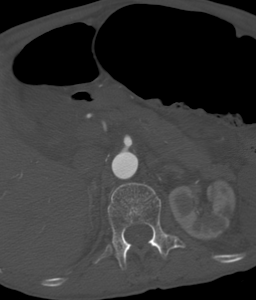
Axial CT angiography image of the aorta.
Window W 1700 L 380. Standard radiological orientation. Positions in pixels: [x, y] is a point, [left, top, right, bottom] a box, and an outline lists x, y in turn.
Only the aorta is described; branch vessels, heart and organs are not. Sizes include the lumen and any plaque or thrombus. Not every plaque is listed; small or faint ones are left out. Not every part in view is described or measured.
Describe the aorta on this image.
Aorta: [111, 147, 137, 179]
- finding: not aneurysmal, dissected or narrowed